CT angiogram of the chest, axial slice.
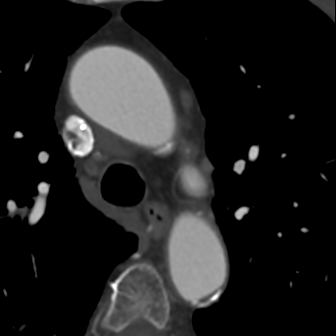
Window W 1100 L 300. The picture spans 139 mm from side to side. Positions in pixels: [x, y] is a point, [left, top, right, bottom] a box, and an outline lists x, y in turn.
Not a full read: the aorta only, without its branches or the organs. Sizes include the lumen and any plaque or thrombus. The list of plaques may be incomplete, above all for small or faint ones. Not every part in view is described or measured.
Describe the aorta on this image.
Ascending aorta outline [100, 47, 118, 47, 135, 54, 159, 78, 172, 112, 172, 131, 167, 148, 127, 138, 100, 124, 77, 104, 71, 91, 72, 70, 85, 54]: no aneurysm, dissection or stenosis, short axis about 32 mm (oblique cut). Patent lumen: about 440 HU.
Descending thoracic aorta outline [183, 217, 193, 217, 202, 222, 214, 234, 222, 250, 223, 281, 219, 285, 219, 296, 204, 305, 192, 305, 181, 294, 171, 272, 169, 245, 174, 227]: no aneurysm, dissection or stenosis, about 22 mm wide, cut at a slant. Calcified plaque: [214, 297], on the posterior side.